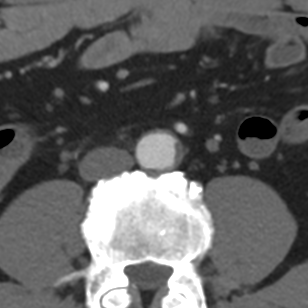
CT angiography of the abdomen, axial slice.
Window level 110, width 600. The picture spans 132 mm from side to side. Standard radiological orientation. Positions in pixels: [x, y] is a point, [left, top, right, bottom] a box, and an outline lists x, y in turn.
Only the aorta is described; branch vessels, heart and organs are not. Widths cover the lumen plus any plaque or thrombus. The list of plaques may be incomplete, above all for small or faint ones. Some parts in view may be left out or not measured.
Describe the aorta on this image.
[{"segment": "abdominal aorta", "location": "[136, 134, 183, 169]", "finding": "single lumen, without aneurysm or stenosis", "size": "about 16 mm wide, cut at a slant", "contrast-filled lumen": "outline [150, 134, 166, 134, 174, 138, 176, 141, 172, 145, 174, 156, 171, 165, 159, 169, 144, 167, 139, 162, 136, 149, 139, 142]", "non-calcified plaque or thrombus": "outline [178, 140, 182, 145, 183, 162, 176, 169, 171, 169, 175, 156, 173, 145], along the left wall, near 40 HU"}]